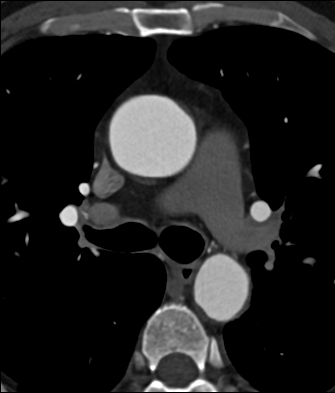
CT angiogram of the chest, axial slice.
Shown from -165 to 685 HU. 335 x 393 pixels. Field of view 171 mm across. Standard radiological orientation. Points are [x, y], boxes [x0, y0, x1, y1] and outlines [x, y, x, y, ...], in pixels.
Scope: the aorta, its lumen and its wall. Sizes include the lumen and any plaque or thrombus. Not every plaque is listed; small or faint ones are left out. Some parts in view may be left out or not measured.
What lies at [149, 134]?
Contrast-filled lumen of the ascending aorta.
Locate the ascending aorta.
[110, 96, 194, 176].
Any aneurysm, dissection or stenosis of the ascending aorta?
Wider than usual; no dissection or stenosis.
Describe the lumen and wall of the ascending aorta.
Contrast-filled lumen: near 450 HU.
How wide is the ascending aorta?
Measuring 44 by 41 mm.
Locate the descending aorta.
[195, 255, 248, 321].
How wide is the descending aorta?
Short axis about 27 mm (oblique cut).
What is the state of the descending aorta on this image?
No dissection or stenosis seen; the true width is hard to judge on this cut.
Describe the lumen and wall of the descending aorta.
Contrast-filled lumen: near 410 HU.